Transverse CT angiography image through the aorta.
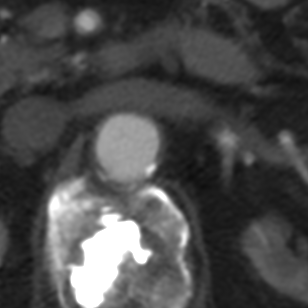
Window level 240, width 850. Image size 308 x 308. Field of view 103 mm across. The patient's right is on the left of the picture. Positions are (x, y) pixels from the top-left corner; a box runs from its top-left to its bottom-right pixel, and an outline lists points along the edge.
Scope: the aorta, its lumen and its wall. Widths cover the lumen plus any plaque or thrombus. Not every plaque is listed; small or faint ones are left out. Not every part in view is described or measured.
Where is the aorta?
(97, 115)-(158, 180).
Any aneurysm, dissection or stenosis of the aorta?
Single lumen, without aneurysm or stenosis.
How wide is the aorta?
23 x 21 mm.
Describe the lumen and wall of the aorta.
Lumen: near 340 HU. Calcified plaque: (150, 168), along the left posterior wall.